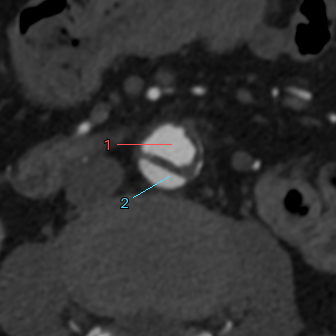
CT angiography of the abdomen, axial slice.
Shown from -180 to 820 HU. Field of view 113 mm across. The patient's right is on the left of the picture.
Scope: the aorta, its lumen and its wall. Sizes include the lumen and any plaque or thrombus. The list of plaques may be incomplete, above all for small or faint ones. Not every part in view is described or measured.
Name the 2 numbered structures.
1. True lumen of the abdominal aorta.
2. False lumen of the abdominal aorta.
Dissection of the abdominal aorta.